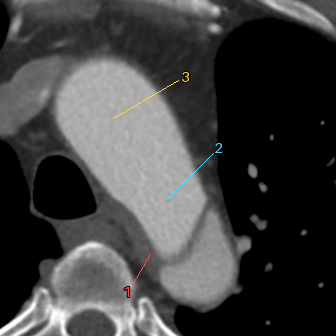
CT angiography of the upper chest, axial slice.
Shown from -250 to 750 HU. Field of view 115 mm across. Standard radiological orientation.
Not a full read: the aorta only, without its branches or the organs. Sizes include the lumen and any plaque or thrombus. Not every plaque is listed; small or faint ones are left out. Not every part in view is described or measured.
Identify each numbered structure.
1. Non-calcified wall material in the aortic arch.
2. Lumen of the aortic arch.
3. Lumen of the aortic arch.
Dissection in part of the aortic arch.